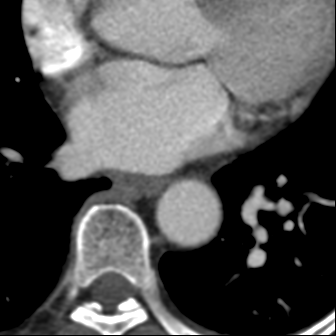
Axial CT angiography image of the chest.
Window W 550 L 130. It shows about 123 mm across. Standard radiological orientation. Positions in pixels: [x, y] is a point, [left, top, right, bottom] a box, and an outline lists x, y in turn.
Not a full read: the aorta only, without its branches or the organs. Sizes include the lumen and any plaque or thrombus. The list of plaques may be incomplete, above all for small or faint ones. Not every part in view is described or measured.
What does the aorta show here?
Descending aorta outline [183, 182, 203, 186, 216, 203, 216, 223, 195, 242, 181, 242, 173, 238, 162, 228, 159, 220, 162, 199]: unremarkable, diameter about 22 mm.